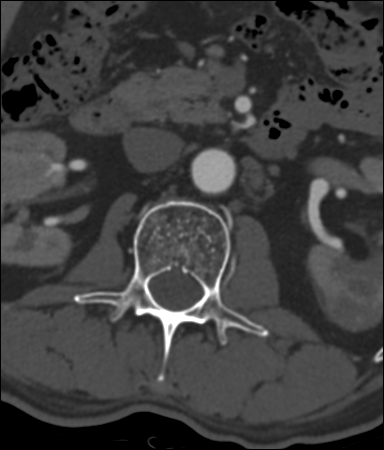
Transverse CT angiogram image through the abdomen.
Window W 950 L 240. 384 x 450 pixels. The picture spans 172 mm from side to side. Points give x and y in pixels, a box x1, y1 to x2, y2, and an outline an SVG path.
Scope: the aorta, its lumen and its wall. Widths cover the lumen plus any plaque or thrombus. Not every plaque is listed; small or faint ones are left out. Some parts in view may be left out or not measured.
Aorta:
Abdominal aorta x1=192 y1=149 x2=234 y2=192: single lumen, without aneurysm or stenosis, measuring 20 by 19 mm. Contrast-filled lumen: about 370 HU.
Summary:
No aneurysm, dissection or stenosis here.